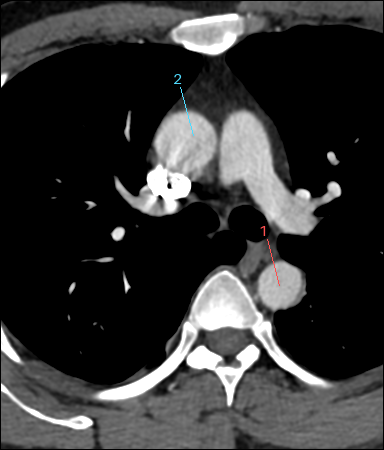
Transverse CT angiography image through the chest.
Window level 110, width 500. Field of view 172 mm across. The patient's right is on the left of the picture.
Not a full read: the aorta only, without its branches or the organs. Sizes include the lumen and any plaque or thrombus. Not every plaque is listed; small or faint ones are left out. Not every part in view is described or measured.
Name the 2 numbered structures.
1. Contrast-filled lumen of the descending aorta.
2. Contrast-filled lumen of the ascending aorta.
No aneurysm, dissection or stenosis here.